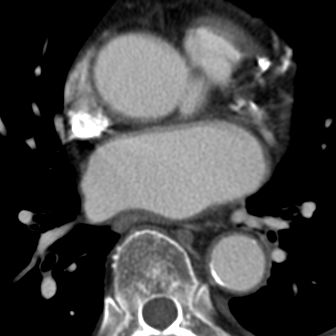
Transverse CT angiogram image through the chest.
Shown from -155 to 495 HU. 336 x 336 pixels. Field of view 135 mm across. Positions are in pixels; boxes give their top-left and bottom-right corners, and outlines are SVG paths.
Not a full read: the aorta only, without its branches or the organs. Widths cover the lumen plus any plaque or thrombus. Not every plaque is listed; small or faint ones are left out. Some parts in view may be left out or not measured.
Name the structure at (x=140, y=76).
Patent lumen of the proximal ascending aorta.
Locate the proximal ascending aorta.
x1=95 y1=34 x2=186 y2=115.
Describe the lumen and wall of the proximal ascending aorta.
Patent lumen: about 280 HU.
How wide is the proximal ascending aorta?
Measuring 38 by 33 mm.
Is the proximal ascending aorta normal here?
Borderline calibre; not dissected or narrowed.
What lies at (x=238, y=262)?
Patent lumen of the descending aorta.
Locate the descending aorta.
x1=210 y1=236 x2=264 y2=290.
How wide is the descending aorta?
About 22 mm across.
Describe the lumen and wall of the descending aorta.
Patent lumen: about 260 HU. Calcified plaque: (x=217, y=279), along the right posterior wall.
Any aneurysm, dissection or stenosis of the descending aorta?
Single lumen, without aneurysm or stenosis.